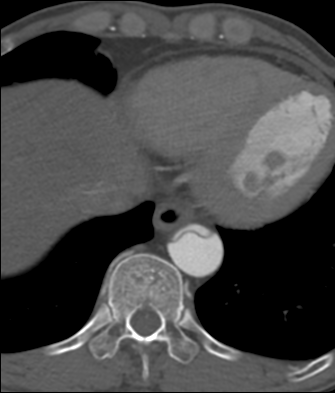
CT angiogram of the aorta, axial slice.
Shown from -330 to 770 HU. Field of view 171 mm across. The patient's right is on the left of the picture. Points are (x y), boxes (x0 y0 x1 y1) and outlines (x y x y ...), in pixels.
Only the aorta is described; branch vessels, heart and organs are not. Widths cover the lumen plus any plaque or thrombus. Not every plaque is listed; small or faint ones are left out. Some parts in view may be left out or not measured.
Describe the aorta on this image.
Aorta (168 224 222 275): dissected, with a true and a false lumen, 28 x 25 mm. True lumen: (195 229), along the anterior wall, about 410 HU. False lumen: outline (185 234 194 234 203 241 212 237 216 238 220 244 222 257 213 271 204 275 192 275 186 273 174 262 168 251 168 245 173 241 181 241), near 490 HU.